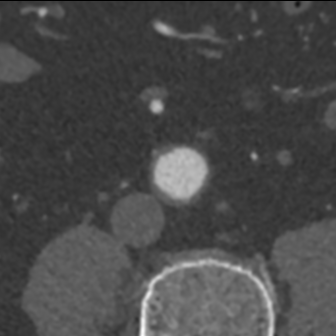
Axial CT angiography image of the abdomen.
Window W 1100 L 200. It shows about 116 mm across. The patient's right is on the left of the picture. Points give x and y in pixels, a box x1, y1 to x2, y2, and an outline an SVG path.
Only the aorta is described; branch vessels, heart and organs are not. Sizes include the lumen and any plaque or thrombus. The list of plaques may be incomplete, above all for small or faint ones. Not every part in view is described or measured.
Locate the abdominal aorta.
x1=155 y1=149 x2=204 y2=204.
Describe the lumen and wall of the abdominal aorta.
Patent lumen: about 420 HU.
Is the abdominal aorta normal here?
Not aneurysmal, dissected or narrowed.
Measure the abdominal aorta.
20 x 17 mm.